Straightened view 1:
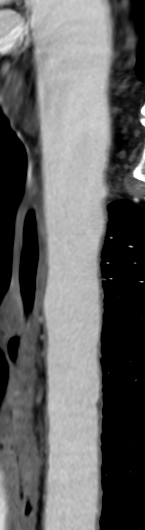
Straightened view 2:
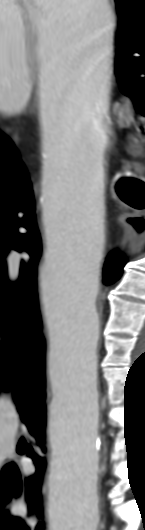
Straightened (curved planar) CT angiogram reformats of the aorta in two planes at right angles.
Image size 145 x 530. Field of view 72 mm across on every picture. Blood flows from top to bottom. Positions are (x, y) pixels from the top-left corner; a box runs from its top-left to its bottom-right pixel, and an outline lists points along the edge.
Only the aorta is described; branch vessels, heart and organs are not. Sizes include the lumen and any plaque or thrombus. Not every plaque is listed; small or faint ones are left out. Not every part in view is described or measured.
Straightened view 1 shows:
Aorta from the ascending part to the descending thoracic part outline (31, 0) (102, 0) (106, 7) (108, 135) (99, 207) (107, 219) (98, 268) (104, 302) (96, 342) (103, 346) (95, 358) (97, 400) (105, 412) (97, 439) (103, 469) (96, 486) (104, 493) (98, 528) (106, 529) (45, 529) (41, 515) (51, 419) (43, 388) (50, 265): borderline in width in the ascending part, below aneurysm size; no dissection or stenosis, up to about 36 mm wide on this picture. Non-calcified wall material: outline (100, 237) (103, 238) (103, 247) (100, 254) (101, 264) (97, 267) (95, 257); outline (98, 488) (101, 488) (104, 493) (101, 498) (103, 510) (99, 516) (101, 519) (99, 529) (94, 529) (95, 514) (98, 511) (96, 508); outline (97, 270) (102, 278) (104, 301) (100, 307) (97, 302) (99, 290).
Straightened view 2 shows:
Aorta from the ascending part to the descending thoracic part outline (33, 0) (104, 0) (113, 24) (105, 97) (111, 132) (101, 156) (107, 216) (105, 261) (98, 266) (102, 342) (95, 358) (96, 428) (104, 440) (97, 470) (106, 509) (95, 529) (44, 529) (51, 336) (42, 289) (42, 17): single lumen, without dissection or stenosis; this cut does not show the true width, up to about 34 mm wide on this picture. Non-calcified wall material: (98, 302); (100, 499). Wall calcification: (98, 443).
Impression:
Borderline calibre of the ascending aorta. Atherosclerosis, with calcified plaque and non-calcified plaque or thrombus.